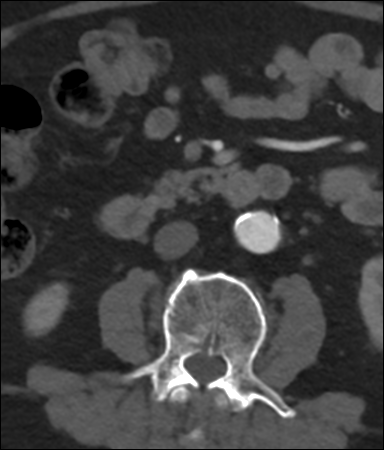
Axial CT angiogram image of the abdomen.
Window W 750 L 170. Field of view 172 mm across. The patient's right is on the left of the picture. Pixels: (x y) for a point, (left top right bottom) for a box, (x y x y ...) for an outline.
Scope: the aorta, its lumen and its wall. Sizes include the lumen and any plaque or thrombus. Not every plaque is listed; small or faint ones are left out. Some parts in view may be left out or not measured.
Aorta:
Abdominal aorta outline (245 213 264 213 278 221 278 239 266 251 250 249 237 236 236 220): no aneurysm, dissection or stenosis, measuring 20 by 17 mm. Calcified plaque: (245 216), on the right anterior side; (275 220), on the left anterior side.
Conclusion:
No aneurysm, dissection or stenosis here. Atherosclerosis, with calcified plaque.